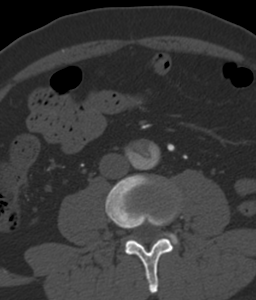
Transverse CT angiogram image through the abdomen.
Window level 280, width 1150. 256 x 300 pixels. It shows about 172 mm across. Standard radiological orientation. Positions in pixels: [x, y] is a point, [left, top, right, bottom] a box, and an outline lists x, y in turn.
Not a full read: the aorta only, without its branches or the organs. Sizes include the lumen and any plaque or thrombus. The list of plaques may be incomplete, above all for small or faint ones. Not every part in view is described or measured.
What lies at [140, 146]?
Non-calcified wall material in the abdominal aorta.
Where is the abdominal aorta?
[127, 140, 158, 169].
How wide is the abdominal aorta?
About 21 mm across.
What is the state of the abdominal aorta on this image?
Dissection.
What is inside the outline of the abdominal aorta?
True lumen: [140, 162], along the posterior wall. Non-calcified wall material: [140, 146], along the anterior wall, near 80 HU.